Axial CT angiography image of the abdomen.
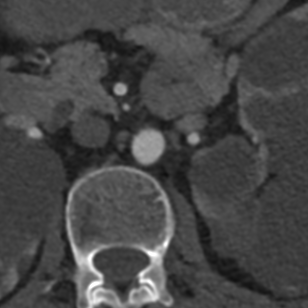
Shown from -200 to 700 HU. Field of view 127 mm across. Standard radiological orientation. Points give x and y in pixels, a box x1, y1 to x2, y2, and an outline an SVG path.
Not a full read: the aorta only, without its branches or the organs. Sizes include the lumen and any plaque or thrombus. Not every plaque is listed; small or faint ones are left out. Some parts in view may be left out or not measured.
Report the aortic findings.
Abdominal aorta x1=132 y1=130 x2=162 y2=163: no aneurysm, dissection or stenosis, about 14 mm across.